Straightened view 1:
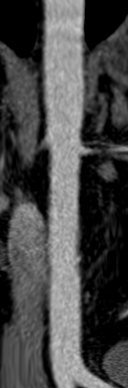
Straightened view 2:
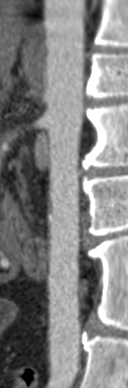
CT angiography: the aorta straightened along its center line, two perpendicular views.
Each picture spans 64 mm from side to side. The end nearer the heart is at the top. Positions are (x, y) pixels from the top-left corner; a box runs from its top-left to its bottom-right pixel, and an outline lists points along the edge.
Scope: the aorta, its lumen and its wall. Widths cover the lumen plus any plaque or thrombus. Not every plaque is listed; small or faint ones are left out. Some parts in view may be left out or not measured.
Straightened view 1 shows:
[{"segment": "aorta from the descending thoracic part to the abdominal part", "location": "outline (44, 0) (83, 0) (80, 39) (84, 103) (78, 134) (82, 148) (76, 167) (75, 249) (80, 254) (76, 266) (79, 280) (78, 349) (80, 361) (90, 374) (74, 387) (58, 387) (51, 359) (52, 267) (48, 242) (52, 153) (45, 103)", "finding": "not aneurysmal, dissected or narrowed", "size": "up to about 19 mm wide on this picture"}]
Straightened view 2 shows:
[{"segment": "aorta from the descending thoracic part to the abdominal part", "location": "outline (46, 0) (83, 0) (84, 5) (83, 112) (76, 166) (80, 340) (78, 369) (70, 387) (57, 386) (51, 377) (48, 284) (51, 227) (48, 217) (52, 202) (50, 140) (45, 119) (48, 105) (44, 96) (48, 54) (44, 27)", "finding": "single lumen, without aneurysm or stenosis", "size": "up to about 19 mm wide on this picture"}]
Conclusion:
No aneurysm, dissection or stenosis here.